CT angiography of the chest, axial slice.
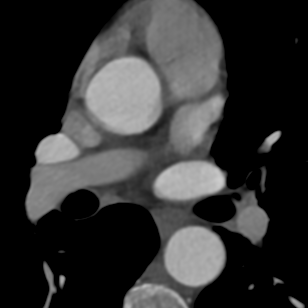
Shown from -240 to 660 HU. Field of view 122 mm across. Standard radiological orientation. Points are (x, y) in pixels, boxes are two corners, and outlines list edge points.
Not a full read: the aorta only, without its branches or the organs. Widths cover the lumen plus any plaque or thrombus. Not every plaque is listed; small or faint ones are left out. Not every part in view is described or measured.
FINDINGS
Ascending aorta (85, 58)-(160, 128): no aneurysm, dissection or stenosis, about 29 mm across.
Descending aorta (164, 226)-(224, 284): no aneurysm, dissection or stenosis, about 24 mm across.
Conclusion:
No aneurysm, dissection or stenosis here.